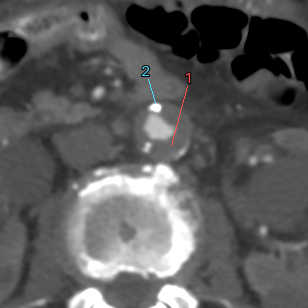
Transverse CT angiography image through the abdomen.
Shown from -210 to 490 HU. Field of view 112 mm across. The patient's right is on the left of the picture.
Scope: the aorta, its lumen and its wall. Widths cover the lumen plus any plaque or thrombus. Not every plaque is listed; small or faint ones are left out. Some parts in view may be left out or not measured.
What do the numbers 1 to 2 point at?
1. Non-calcified plaque or thrombus in the abdominal aorta.
2. Calcified plaque in the abdominal aorta.
Stenosis of the abdominal aorta. Aortic wall calcification.